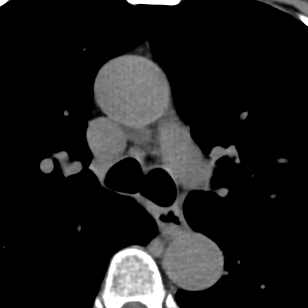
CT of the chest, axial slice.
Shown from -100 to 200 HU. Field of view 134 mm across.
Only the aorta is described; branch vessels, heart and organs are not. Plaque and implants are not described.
The image passes through the ascending aorta and descending aorta.
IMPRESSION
Non-contrast CT. Attenuation in the aorta is near 50 HU. No aortic aneurysm.